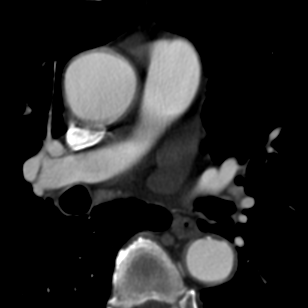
Transverse CT angiogram image through the chest.
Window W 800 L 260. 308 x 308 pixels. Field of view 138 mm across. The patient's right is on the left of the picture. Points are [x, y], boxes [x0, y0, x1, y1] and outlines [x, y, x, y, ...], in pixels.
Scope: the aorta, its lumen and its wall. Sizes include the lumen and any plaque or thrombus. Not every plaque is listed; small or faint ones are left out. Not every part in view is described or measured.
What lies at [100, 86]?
Patent lumen of the proximal ascending aorta.
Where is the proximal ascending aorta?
[65, 50, 135, 125].
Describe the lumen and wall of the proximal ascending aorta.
Patent lumen: about 410 HU.
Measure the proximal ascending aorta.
About 33 mm across.
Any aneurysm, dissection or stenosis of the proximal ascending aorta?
No aneurysm, dissection or stenosis.
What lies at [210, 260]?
Patent lumen of the descending aorta.
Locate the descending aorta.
[184, 234, 235, 285].
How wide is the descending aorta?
24 x 23 mm.
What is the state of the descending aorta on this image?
Not aneurysmal, dissected or narrowed.
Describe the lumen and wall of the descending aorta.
Patent lumen: [210, 260], about 390 HU.